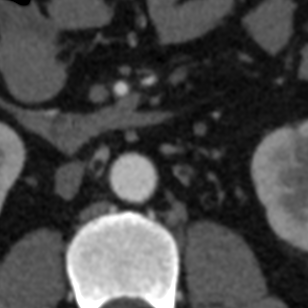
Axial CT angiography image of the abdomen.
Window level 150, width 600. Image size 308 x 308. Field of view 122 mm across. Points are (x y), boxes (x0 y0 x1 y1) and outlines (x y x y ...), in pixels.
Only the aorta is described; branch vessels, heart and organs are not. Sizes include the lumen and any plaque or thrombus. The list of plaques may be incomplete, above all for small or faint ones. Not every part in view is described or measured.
Aorta:
Abdominal aorta outline (127 156 143 158 153 172 153 185 141 199 121 196 112 182 117 161): unremarkable, 18 x 17 mm. Contrast-filled lumen: about 260 HU.
Summary:
Normal aorta here.